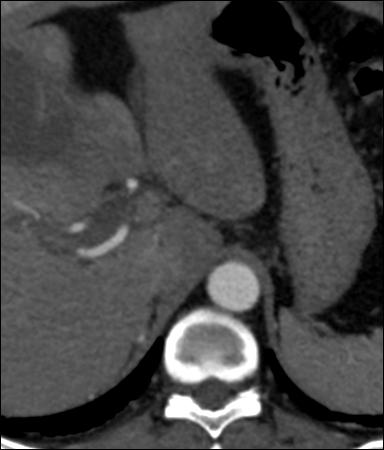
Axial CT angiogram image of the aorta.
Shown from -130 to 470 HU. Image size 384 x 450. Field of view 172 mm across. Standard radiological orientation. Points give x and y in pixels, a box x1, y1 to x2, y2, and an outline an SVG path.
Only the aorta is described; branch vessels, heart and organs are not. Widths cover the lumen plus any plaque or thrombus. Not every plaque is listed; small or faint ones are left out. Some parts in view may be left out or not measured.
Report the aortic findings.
Aorta: x1=210 y1=264 x2=257 y2=309
- finding: normal
- size: 22 x 20 mm